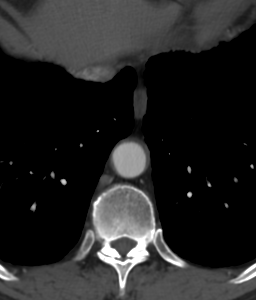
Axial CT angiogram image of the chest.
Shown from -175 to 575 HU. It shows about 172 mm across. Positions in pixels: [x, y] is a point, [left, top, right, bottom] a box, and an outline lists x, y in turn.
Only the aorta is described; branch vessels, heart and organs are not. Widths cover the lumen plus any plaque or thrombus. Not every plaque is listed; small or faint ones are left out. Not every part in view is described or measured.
Aorta:
Descending thoracic aorta [113, 140, 148, 176]: single lumen, without aneurysm or stenosis, measuring 26 by 24 mm. Patent lumen: about 290 HU. Non-calcified plaque or thrombus: [146, 152], along the left anterior wall.
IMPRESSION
No aneurysm, dissection or stenosis here. Non-calcified plaque or thrombus.